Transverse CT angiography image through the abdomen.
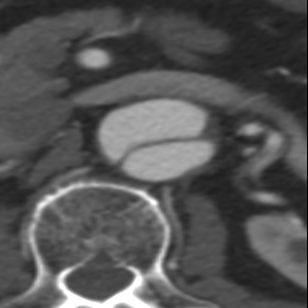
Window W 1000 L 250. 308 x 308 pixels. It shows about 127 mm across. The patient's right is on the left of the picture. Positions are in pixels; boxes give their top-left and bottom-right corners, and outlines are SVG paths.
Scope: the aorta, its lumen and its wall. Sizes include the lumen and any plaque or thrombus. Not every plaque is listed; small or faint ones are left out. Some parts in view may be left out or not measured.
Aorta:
Abdominal aorta outline M160 98L190 100L202 105L215 122L216 143L205 162L175 177L148 180L130 175L104 152L99 141V129L113 111Z: dissection, short axis about 34 mm (oblique cut). True lumen: outline M180 141L209 142L213 151L205 162L181 175L163 180L135 177L122 167L128 152L138 147Z, on the posterior side, about 410 HU. False lumen: outline M160 98L182 100L203 110L206 115L198 135L140 141L133 143L116 159H111L99 141L102 122L115 110Z, on the right anterior side, about 400 HU. Non-calcified wall material: outline M209 114L216 126L214 145L196 138Z, on the left side.
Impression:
Dissection of the abdominal aorta.